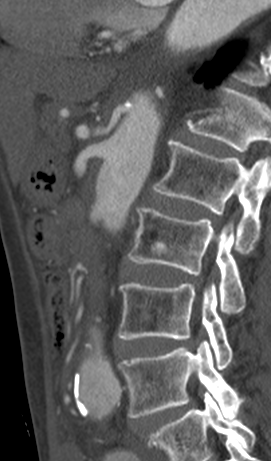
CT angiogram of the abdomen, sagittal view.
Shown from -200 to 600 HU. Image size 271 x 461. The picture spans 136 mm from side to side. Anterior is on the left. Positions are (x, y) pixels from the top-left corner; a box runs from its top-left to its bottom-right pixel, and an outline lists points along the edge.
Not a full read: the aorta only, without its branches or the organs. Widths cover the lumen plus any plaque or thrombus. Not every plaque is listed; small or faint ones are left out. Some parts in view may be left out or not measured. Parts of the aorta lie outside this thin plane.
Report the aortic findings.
Descending aorta outline (185, 0) (270, 0) (270, 5) (251, 15) (252, 19) (244, 19) (232, 31) (209, 45) (172, 49) (166, 40) (166, 31): not aneurysmal, dissected or narrowed, greatest width here about 23 mm.
Aorta from the diaphragm to the abdominal part outline (134, 94) (150, 97) (160, 125) (149, 171) (128, 208) (124, 223) (118, 229) (108, 229) (102, 221) (90, 217) (89, 210) (97, 198) (98, 172) (103, 163) (101, 157) (93, 155) (93, 148) (114, 133) (121, 117) (114, 110) (125, 100) (132, 100): no aneurysm, dissection or stenosis, greatest width here about 25 mm. Calcified plaque: (128, 105).
Abdominal aorta outline (94, 336) (100, 337) (98, 346) (121, 388) (120, 401) (113, 411) (102, 419) (86, 417) (77, 405) (74, 387) (74, 372) (80, 370) (91, 353) (89, 349) (82, 346) (91, 342): single lumen, without aneurysm or stenosis, up to about 22 mm wide on this picture. Calcified plaque: (76, 390); (81, 407).